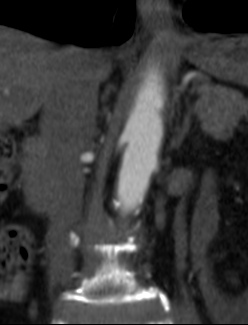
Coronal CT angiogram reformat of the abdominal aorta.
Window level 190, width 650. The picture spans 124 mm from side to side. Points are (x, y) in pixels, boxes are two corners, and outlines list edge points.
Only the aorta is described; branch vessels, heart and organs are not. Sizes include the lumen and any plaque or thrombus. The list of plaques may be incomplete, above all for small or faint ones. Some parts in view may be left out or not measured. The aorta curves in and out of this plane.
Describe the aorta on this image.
Abdominal aorta outline (148, 75) (160, 80) (158, 114) (167, 141) (157, 148) (156, 167) (148, 177) (151, 183) (140, 211) (120, 214) (113, 203) (117, 198) (109, 193) (120, 180) (126, 149) (122, 133) (131, 111) (127, 108) (135, 104): not aneurysmal, dissected or narrowed, up to about 19 mm wide on this picture. Non-calcified plaque or thrombus: (131, 212).